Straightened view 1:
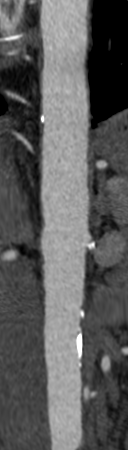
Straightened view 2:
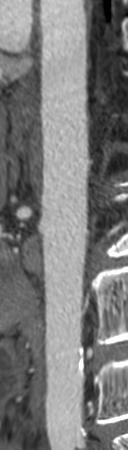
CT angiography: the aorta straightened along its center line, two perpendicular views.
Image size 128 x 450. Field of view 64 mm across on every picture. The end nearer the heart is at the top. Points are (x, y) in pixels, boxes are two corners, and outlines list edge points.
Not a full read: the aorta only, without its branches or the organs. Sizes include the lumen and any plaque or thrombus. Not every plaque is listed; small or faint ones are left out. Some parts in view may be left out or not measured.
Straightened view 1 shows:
Aorta from the descending thoracic part to the abdominal part outline (42, 0) (87, 2) (82, 69) (87, 106) (88, 244) (83, 257) (83, 315) (79, 318) (82, 324) (82, 365) (79, 368) (81, 438) (75, 449) (52, 449) (48, 414) (45, 260) (41, 247) (45, 226) (42, 203) (44, 137) (39, 120) (43, 111): not aneurysmal, dissected or narrowed, greatest width here about 23 mm. Calcified plaque: (42, 119); (79, 339); (82, 313).
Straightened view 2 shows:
Aorta from the descending thoracic part to the abdominal part outline (40, 0) (87, 0) (89, 12) (85, 18) (84, 35) (87, 232) (80, 305) (83, 361) (80, 417) (84, 443) (83, 448) (77, 449) (52, 449) (46, 420) (49, 374) (45, 351) (45, 254) (40, 230) (43, 217) (41, 196) (44, 193): single lumen, without aneurysm or stenosis, up to about 22 mm wide on this picture. Non-calcified plaque or thrombus: (86, 10). Calcified plaque: (81, 365).
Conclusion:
No aneurysm, dissection or stenosis here. Atherosclerosis, with calcified plaque and non-calcified plaque or thrombus.